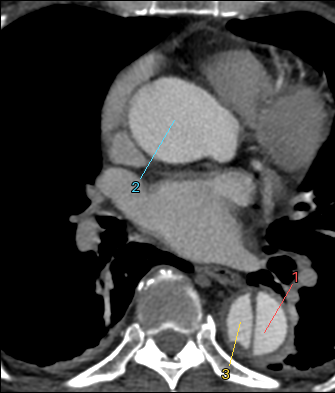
Axial CT angiogram image of the chest.
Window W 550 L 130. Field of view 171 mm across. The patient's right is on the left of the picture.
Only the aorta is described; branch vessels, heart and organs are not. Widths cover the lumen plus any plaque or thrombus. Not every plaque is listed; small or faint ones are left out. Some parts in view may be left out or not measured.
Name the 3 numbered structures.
1. False lumen of the descending aorta.
2. Contrast-filled lumen of the ascending aorta.
3. True lumen of the descending aorta.
Mild dilatation of the ascending aorta. Dissection of the descending aorta. The ascending aorta is spared here and on the rest of the scan: Stanford type B.